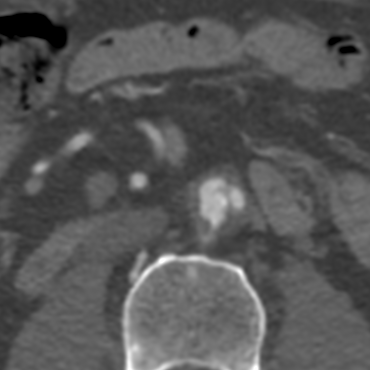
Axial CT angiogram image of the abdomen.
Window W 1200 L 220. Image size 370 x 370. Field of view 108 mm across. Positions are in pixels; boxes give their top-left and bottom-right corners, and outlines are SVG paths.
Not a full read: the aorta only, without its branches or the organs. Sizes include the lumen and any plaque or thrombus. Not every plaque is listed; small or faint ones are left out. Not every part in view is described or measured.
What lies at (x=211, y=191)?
Patent lumen of the abdominal aorta.
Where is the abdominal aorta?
Outline M213 173L234 178L246 196L242 219L221 234L200 230L187 210L194 185Z.
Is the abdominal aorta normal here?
Thickened wall, lumen only mildly narrowed.
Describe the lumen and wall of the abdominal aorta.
Patent lumen: outline M213 178H221L227 187H237L244 197L241 209L231 204L230 193L219 198L216 206L223 220L216 227L201 215L199 197L201 185Z, taking 45% of the vessel's area, about 440 HU. Non-calcified plaque or thrombus: (x=231, y=182), on the left anterior side; outline M194 188L198 189L200 215L213 228L224 220L223 214L230 207L244 210L242 219L221 234L200 230L187 210Z, along the posterior wall.
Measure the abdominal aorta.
Measuring 18 by 17 mm.